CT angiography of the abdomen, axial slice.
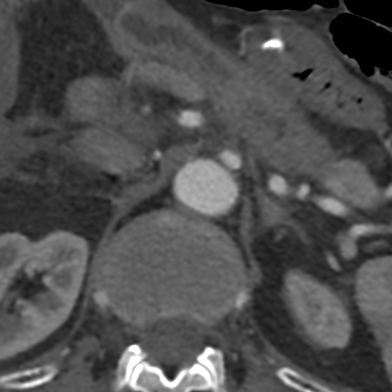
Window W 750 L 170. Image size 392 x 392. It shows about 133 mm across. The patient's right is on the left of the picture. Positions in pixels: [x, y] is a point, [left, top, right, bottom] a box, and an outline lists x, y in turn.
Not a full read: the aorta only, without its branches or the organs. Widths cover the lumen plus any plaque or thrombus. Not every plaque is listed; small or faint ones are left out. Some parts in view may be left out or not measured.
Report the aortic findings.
Abdominal aorta [176, 161, 234, 212]: no aneurysm, dissection or stenosis, measuring 21 by 17 mm. Patent lumen: about 280 HU.